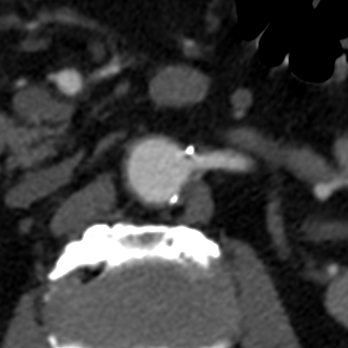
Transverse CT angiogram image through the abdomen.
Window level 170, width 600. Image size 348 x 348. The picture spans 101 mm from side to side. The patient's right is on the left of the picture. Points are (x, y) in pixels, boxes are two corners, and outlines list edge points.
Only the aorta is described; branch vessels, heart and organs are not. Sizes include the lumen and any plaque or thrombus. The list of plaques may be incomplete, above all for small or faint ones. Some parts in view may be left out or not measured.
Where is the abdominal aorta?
Outline (147, 141) (163, 141) (175, 146) (182, 155) (184, 179) (170, 200) (147, 200) (130, 179) (133, 153).
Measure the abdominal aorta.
18 x 16 mm.
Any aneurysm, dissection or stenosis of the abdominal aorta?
No aneurysm, dissection or stenosis.
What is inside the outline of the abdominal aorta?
Lumen: near 260 HU. Calcified plaque: (173, 197), along the left posterior wall.